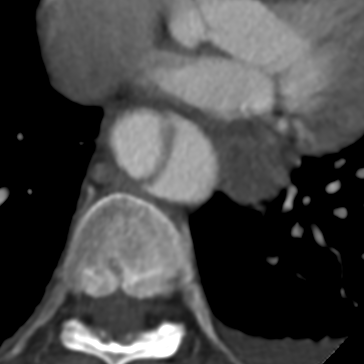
Axial CT angiogram image of the chest.
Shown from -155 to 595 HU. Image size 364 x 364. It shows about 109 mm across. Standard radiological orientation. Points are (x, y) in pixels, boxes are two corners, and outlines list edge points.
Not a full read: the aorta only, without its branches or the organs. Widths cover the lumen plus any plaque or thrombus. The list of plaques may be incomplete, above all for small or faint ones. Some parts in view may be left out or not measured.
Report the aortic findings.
Descending aorta outline (134, 112) (179, 117) (189, 121) (208, 140) (214, 155) (214, 183) (203, 198) (175, 200) (151, 194) (117, 162) (113, 128): dissection, short axis about 23 mm (oblique cut). True lumen: outline (134, 112) (158, 114) (163, 122) (159, 162) (147, 176) (138, 178) (117, 162) (113, 146) (113, 128), along the right anterior wall. False lumen: outline (177, 118) (189, 121) (208, 140) (214, 155) (214, 182) (199, 200) (165, 198) (148, 190) (171, 155) (178, 132) (174, 125), along the left posterior wall, near 330 HU.